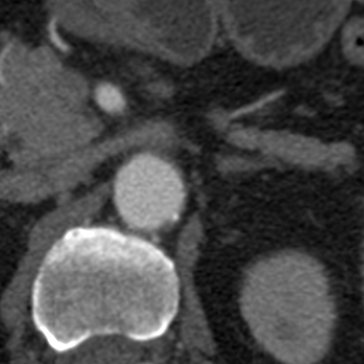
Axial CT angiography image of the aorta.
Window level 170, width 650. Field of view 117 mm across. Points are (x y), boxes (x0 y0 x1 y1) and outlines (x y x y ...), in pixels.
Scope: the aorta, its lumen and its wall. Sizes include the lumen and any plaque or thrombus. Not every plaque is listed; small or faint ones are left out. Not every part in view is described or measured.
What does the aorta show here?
Aorta: (115 155 187 232)
- finding: no aneurysm, dissection or stenosis
- size: 25 x 23 mm